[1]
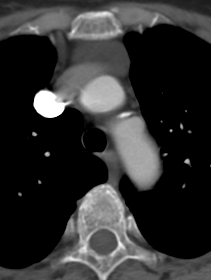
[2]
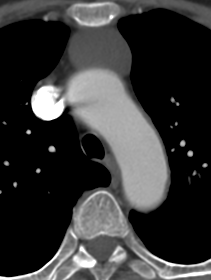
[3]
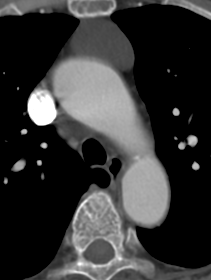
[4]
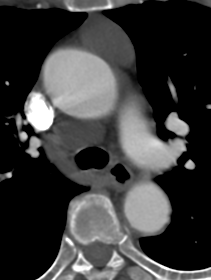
CT angiogram of the aorta, axial stack going downward.
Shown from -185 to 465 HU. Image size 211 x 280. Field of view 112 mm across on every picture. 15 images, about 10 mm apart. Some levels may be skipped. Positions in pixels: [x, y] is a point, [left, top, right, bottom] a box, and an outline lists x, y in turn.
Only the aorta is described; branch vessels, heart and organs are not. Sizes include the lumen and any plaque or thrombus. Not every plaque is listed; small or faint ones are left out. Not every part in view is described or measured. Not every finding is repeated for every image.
Image 1. Aortic arch outline [120, 110, 125, 110, 130, 120, 139, 122, 140, 134, 155, 156, 154, 173, 147, 181, 139, 181, 131, 174, 119, 148, 115, 129, 117, 113]: single lumen, without aneurysm or stenosis, cut off-center by this plane. Wall calcification: [123, 115].
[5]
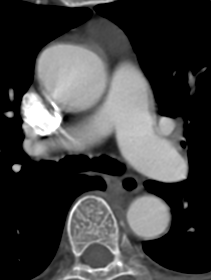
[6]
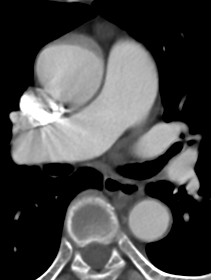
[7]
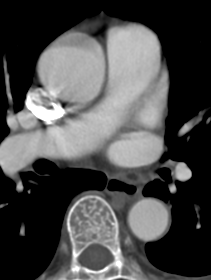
Image 5. Ascending aorta outline [62, 39, 76, 39, 89, 43, 104, 58, 105, 86, 99, 97, 90, 105, 63, 105, 47, 91, 39, 77, 40, 56, 46, 49]: borderline calibre; not dissected or narrowed, 38 x 35 mm. Descending aorta outline [144, 192, 160, 195, 167, 202, 171, 211, 171, 218, 167, 227, 160, 234, 152, 237, 135, 234, 125, 218, 126, 207, 131, 199]: not aneurysmal, dissected or narrowed, diameter about 24 mm. Contrast-filled lumen: [147, 217]. Non-calcified wall material: [151, 194], along the anterior wall.
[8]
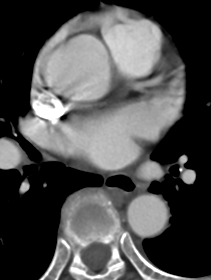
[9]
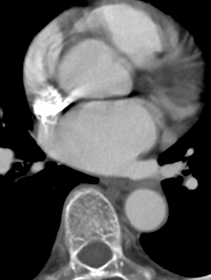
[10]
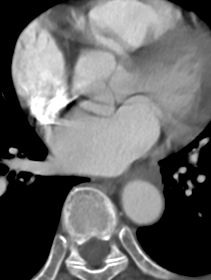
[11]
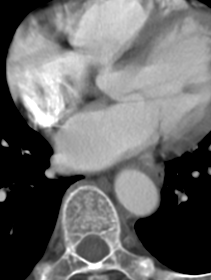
Image 11. Descending aorta outline [125, 170, 135, 170, 142, 173, 152, 182, 155, 202, 148, 212, 135, 213, 120, 201, 116, 192, 116, 179]: single lumen, without aneurysm or stenosis, short axis about 20 mm (oblique cut).
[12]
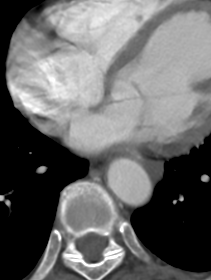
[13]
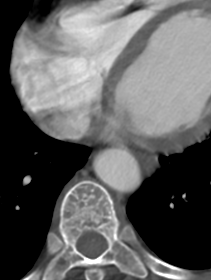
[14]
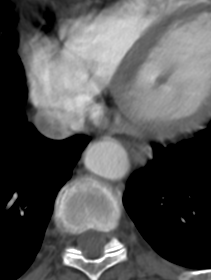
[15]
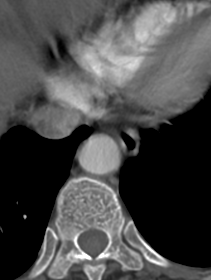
Image 12. Descending aorta outline [120, 159, 128, 159, 137, 163, 148, 178, 149, 192, 138, 203, 124, 201, 108, 184, 108, 171, 111, 165]: no aneurysm, dissection or stenosis, about 20 mm wide, cut at a slant.
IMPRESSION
Borderline calibre of the ascending aorta, seen from images 5 to 6. No dissection or stenosis on these images. Atherosclerosis, with calcified plaque and non-calcified plaque or thrombus.